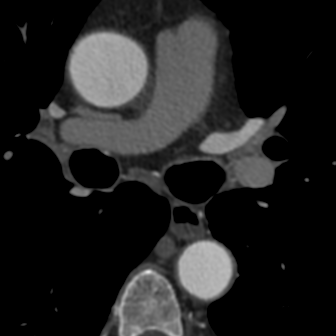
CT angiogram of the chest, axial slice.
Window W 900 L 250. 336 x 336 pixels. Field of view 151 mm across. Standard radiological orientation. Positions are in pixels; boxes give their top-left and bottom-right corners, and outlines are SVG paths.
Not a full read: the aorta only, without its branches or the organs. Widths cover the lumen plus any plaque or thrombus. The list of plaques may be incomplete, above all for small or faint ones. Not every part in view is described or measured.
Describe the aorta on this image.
Proximal ascending aorta x1=71 y1=33 x2=144 y2=105: not aneurysmal, dissected or narrowed, 34 x 32 mm.
Descending aorta x1=180 y1=241 x2=231 y2=297: single lumen, without aneurysm or stenosis, diameter about 24 mm.